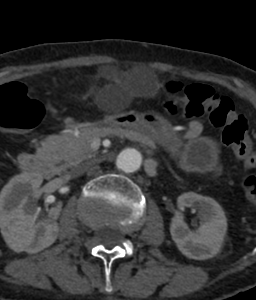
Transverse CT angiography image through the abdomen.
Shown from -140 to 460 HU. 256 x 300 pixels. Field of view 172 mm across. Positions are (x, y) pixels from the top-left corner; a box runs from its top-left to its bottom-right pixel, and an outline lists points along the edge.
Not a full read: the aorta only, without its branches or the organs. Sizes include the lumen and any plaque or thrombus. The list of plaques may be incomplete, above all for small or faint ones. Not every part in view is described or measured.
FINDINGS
Abdominal aorta (116, 148)-(141, 172): no aneurysm, dissection or stenosis, 18 x 16 mm.
Impression:
No aneurysm, dissection or stenosis here.